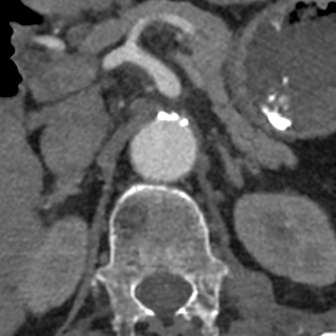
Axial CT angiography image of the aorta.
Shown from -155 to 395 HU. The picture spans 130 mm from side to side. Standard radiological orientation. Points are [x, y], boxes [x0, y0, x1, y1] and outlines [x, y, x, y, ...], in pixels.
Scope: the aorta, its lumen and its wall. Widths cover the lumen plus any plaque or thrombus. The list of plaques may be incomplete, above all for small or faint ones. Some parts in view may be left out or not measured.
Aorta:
Aorta [132, 114, 197, 182]: mildly dilated, diameter about 27 mm. Calcified plaque: [163, 115], on the anterior side; [184, 122], on the left anterior side.
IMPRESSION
Mild dilatation of the aorta. Atherosclerosis, with calcified plaque.